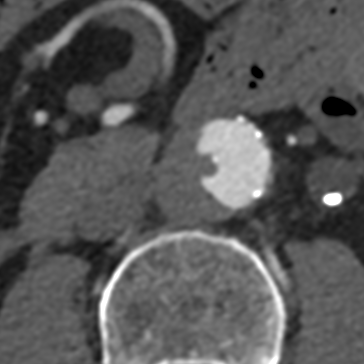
Axial CT angiography image of the abdomen.
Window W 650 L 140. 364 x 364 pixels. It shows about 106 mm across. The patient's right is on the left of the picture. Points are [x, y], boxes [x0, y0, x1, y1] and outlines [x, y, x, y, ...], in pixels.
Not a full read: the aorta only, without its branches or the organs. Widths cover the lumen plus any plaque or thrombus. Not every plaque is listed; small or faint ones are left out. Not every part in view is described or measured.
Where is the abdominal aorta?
[157, 119, 269, 226].
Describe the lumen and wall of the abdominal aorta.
True lumen: [239, 157], on the left anterior side, about 310 HU. Non-calcified plaque or thrombus: [182, 189], on the right posterior side. Wall calcification: [257, 193], along the left posterior wall; [258, 134], on the left anterior side.
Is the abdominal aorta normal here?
Dissection.
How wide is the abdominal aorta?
Measuring 36 by 30 mm.